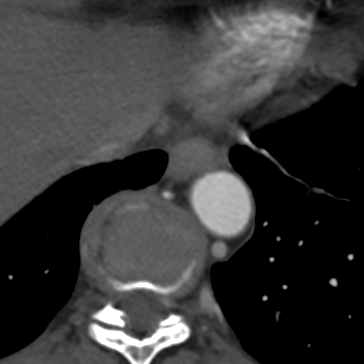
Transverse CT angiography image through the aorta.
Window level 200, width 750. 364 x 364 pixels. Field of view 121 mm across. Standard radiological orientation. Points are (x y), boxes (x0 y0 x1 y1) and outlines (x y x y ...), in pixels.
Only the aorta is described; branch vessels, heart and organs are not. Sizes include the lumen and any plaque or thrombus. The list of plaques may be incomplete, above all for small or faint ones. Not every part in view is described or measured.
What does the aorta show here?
Aorta: outline (209 174 232 174 246 190 248 217 233 234 222 234 210 228 192 202 194 187)
- finding: no aneurysm, dissection or stenosis
- size: measuring 21 by 18 mm
- lumen: near 350 HU